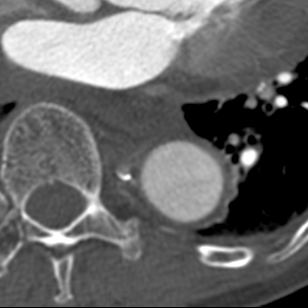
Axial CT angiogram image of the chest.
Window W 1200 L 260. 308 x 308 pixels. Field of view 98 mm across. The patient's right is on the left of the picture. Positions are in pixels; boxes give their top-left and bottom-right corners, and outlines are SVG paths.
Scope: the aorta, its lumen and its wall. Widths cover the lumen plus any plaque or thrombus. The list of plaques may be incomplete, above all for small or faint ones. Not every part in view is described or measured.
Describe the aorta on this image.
Descending aorta: x1=141 y1=140 x2=224 y2=223
- finding: not aneurysmal, dissected or narrowed
- size: about 27 mm across
- lumen: near 450 HU